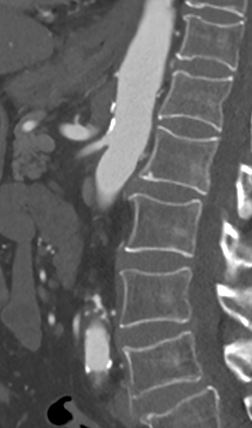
Sagittal CT angiography reformat of the abdominal aorta.
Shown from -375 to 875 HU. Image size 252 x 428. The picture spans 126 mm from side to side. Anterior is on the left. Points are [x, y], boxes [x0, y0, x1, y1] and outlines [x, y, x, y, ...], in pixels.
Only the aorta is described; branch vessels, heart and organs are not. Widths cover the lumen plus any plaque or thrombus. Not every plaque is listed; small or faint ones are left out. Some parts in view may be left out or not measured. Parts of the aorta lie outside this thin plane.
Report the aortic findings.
Aorta from the descending thoracic part to the abdominal part: outline [147, 0, 172, 0, 174, 11, 174, 31, 160, 85, 163, 91, 154, 103, 152, 126, 142, 158, 111, 203, 99, 204, 95, 170, 104, 148, 98, 143, 114, 115, 111, 112, 111, 102, 117, 94, 114, 73, 135, 35]
- finding: not aneurysmal, dissected or narrowed
- size: up to about 22 mm wide on this picture
- calcified plaque: [113, 105]; [113, 122]
Abdominal aorta: [83, 295, 112, 383]
- finding: not aneurysmal, dissected or narrowed
- size: only partly in this plane
- patent lumen: outline [95, 320, 103, 325, 110, 346, 109, 358, 98, 377, 84, 361, 85, 334, 83, 330]
- non-calcified plaque or thrombus: outline [90, 313, 99, 313, 107, 325, 104, 326, 99, 319, 95, 319, 88, 327, 84, 327, 83, 322], near 80 HU
- calcified plaque: [87, 369]; [109, 364]